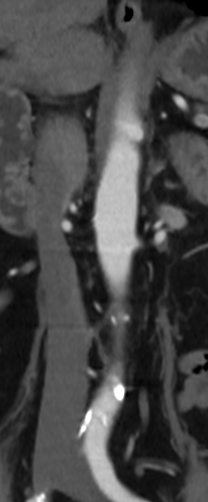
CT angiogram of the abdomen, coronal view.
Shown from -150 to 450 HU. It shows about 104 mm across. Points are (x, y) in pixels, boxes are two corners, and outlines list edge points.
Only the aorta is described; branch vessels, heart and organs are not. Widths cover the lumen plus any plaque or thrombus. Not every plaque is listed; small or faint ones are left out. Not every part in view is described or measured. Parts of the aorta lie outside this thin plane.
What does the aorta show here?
Abdominal aorta (94, 121)-(137, 282): no aneurysm, dissection or stenosis, greatest width here about 20 mm.
Abdominal aorta outline (112, 384) (123, 384) (125, 393) (110, 413) (102, 442) (104, 450) (99, 451) (84, 445) (90, 442) (86, 436) (80, 435) (80, 430) (87, 410) (98, 402) (104, 390): no aneurysm, dissection or stenosis, only partly in this plane. Patent lumen: (100, 420). Wall calcification: (88, 417); (119, 393).